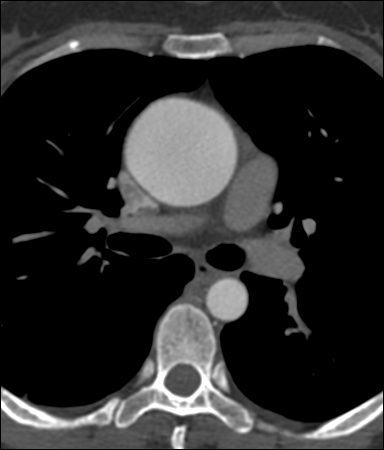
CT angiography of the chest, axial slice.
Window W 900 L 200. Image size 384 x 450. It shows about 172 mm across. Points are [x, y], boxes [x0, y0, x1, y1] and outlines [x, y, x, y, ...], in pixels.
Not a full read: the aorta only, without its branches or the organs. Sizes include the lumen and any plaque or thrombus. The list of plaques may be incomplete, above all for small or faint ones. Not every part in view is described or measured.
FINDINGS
Ascending aorta [126, 99, 236, 204]: aneurysmal, measuring 49 by 47 mm. Patent lumen: about 330 HU.
Descending aorta [207, 279, 245, 318]: no aneurysm, dissection or stenosis, measuring 18 by 17 mm.
IMPRESSION
Aneurysm of the ascending aorta.